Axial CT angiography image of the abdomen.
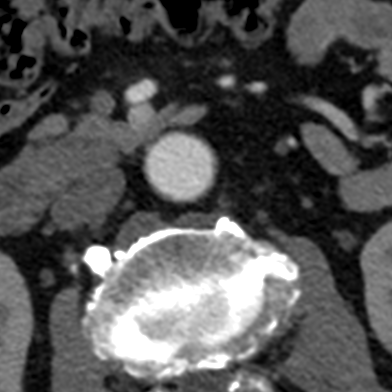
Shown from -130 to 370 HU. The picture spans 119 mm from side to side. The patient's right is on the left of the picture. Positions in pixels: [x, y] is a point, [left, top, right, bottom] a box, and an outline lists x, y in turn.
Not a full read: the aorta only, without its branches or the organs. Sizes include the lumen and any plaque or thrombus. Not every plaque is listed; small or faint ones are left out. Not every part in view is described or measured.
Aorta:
Abdominal aorta [148, 135, 211, 198]: single lumen, without aneurysm or stenosis, about 19 mm across.
IMPRESSION
No aneurysm, dissection or stenosis here.